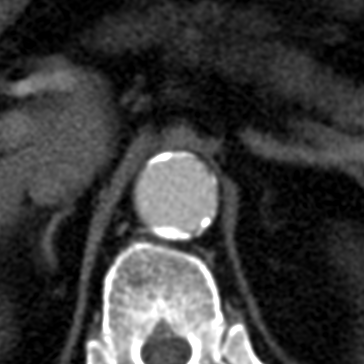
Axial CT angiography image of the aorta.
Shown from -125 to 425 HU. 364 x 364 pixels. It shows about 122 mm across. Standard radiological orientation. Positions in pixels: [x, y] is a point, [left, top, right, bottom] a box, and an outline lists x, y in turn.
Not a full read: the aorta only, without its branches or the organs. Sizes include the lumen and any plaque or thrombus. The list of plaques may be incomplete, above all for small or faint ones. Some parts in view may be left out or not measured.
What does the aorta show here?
[{"segment": "aorta", "location": "outline [161, 153, 190, 153, 216, 177, 214, 216, 206, 228, 190, 238, 166, 240, 154, 234, 137, 209, 137, 183, 141, 173, 147, 161]", "finding": "single lumen, without aneurysm or stenosis", "size": "diameter about 28 mm", "lumen": "outline [183, 161, 198, 161, 206, 169, 215, 188, 214, 215, 201, 214, 198, 223, 188, 227, 164, 222, 148, 224, 137, 209, 137, 183, 141, 173, 159, 165]", "wall calcification": "[164, 156], along the anterior wall; [205, 222], along the left posterior wall"}]